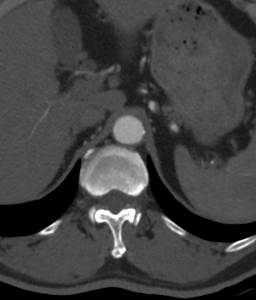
Axial CT angiogram image of the aorta.
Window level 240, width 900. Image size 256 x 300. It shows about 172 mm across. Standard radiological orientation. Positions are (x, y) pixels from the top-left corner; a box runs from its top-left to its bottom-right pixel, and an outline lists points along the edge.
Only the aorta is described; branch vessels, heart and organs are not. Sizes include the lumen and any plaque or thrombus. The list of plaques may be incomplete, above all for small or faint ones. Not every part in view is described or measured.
FINDINGS
Aorta (114, 117)-(143, 142): single lumen, without aneurysm or stenosis, measuring 20 by 17 mm.
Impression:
No aneurysm, dissection or stenosis here.